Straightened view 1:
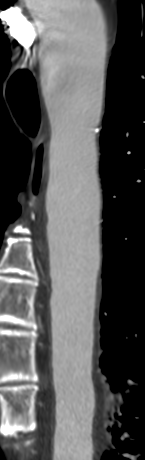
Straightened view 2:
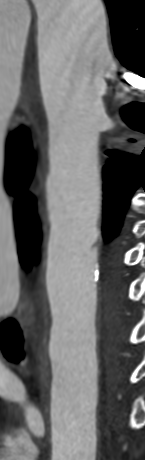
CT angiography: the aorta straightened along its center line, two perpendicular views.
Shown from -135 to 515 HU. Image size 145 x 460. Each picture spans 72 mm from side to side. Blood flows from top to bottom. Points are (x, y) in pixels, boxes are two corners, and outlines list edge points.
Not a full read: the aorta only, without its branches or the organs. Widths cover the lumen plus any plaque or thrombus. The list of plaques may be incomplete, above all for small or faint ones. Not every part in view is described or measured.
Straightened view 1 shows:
Aorta from the ascending part to the descending thoracic part (30, 0)-(107, 459): slightly wide in the ascending part (borderline), with no dissection or stenosis, up to about 36 mm wide on this picture. Non-calcified plaque or thrombus: outline (42, 197) (45, 198) (45, 226) (39, 225) (38, 221) (38, 206); (52, 414); (53, 400). Calcified plaque: (96, 130).
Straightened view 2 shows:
Aorta from the ascending part to the descending thoracic part (32, 0)-(116, 459): borderline in width in the ascending part, below aneurysm size; no dissection or stenosis, greatest width here about 37 mm. Non-calcified plaque or thrombus: (49, 325). Calcified plaque: (96, 273).
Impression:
Borderline calibre of the ascending aorta. Atherosclerosis, with calcified and non-calcified wall material.